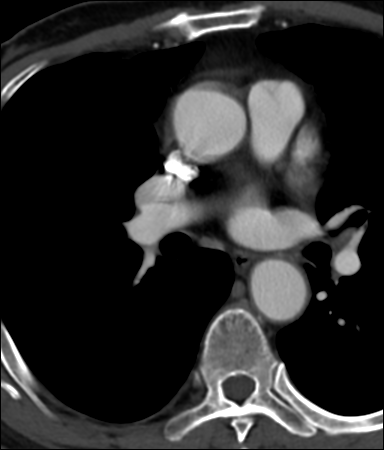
Transverse CT angiography image through the chest.
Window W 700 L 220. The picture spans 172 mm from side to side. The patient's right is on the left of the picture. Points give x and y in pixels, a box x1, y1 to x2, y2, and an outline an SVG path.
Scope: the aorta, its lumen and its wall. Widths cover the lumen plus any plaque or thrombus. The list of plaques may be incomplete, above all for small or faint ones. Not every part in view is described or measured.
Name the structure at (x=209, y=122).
Patent lumen of the proximal ascending aorta.
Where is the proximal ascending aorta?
Outline M190 89L213 90L233 99L242 108L245 117L242 137L221 155H201L183 146L177 137L174 111L179 97Z.
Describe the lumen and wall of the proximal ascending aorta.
Patent lumen: near 330 HU.
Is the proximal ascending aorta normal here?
Not aneurysmal, dissected or narrowed.
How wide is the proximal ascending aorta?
Measuring 33 by 30 mm.
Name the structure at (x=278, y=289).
Patent lumen of the descending aorta.
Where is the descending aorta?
Outline M268 260L290 264L302 278L305 296L302 305L291 317L271 318L262 312L255 302L252 275L258 264Z.
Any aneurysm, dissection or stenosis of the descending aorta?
No aneurysm, dissection or stenosis.
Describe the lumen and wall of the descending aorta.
Patent lumen: about 320 HU.
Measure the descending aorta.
Measuring 28 by 24 mm.